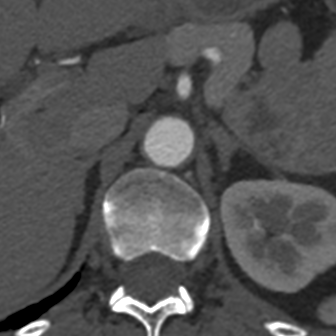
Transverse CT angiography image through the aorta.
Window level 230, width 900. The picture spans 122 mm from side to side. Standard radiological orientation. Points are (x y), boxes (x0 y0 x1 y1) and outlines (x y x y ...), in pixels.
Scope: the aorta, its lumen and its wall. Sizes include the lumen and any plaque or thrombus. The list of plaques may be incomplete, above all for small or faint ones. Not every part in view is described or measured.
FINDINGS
Aorta (146 121 191 164): not aneurysmal, dissected or narrowed, 17 x 16 mm.
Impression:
No aneurysm, dissection or stenosis here.